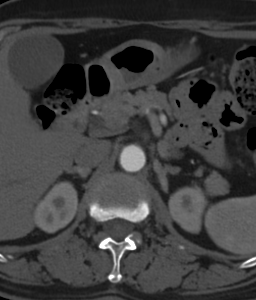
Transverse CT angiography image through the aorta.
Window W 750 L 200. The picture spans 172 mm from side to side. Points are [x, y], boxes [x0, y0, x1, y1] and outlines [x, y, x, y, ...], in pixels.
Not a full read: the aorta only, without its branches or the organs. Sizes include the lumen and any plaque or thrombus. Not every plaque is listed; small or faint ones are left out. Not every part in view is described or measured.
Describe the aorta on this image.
Aorta: [120, 145, 144, 171]
- finding: no aneurysm, dissection or stenosis
- size: 18 x 17 mm
- patent lumen: near 340 HU